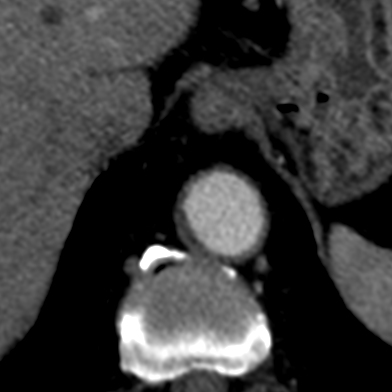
CT angiogram of the aorta, axial slice.
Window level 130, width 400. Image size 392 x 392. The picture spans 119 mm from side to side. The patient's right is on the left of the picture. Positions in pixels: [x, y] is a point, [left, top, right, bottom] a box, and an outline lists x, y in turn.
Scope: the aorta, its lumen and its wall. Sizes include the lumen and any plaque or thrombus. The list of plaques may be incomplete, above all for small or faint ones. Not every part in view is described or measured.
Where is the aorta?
[176, 170, 265, 259].
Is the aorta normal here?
Not aneurysmal, dissected or narrowed.
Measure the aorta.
About 27 mm across.
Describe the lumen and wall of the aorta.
Patent lumen: outline [212, 172, 242, 178, 259, 197, 261, 234, 240, 255, 212, 252, 189, 225, 183, 206, 191, 184], near 190 HU. Non-calcified wall material: [187, 232], on the right posterior side.